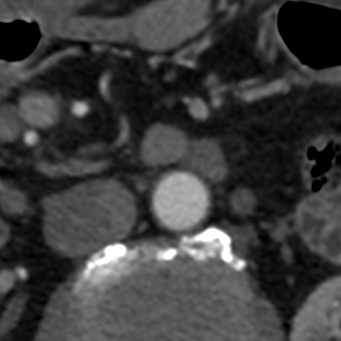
Axial CT angiography image of the abdomen.
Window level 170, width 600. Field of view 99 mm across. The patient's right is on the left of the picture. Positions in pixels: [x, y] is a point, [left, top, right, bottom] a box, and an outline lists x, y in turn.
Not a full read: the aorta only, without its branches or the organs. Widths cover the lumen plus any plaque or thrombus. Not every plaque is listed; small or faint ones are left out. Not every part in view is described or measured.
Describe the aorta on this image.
Abdominal aorta outline [171, 175, 193, 177, 206, 194, 203, 213, 185, 227, 169, 225, 156, 210, 156, 192]: single lumen, without aneurysm or stenosis, about 15 mm across.